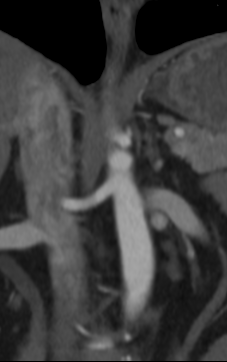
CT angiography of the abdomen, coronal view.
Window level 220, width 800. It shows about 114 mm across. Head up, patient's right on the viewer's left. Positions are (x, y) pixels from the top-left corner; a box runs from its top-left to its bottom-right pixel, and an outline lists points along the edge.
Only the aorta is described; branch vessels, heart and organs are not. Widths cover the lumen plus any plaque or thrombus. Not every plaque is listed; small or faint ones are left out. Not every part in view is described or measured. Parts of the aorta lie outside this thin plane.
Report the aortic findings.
Abdominal aorta: outline (114, 150) (123, 150) (129, 157) (128, 171) (142, 203) (142, 216) (150, 242) (151, 275) (144, 299) (137, 307) (128, 307) (126, 303) (128, 285) (124, 276) (115, 197) (109, 192) (106, 183) (110, 178) (109, 157)
- finding: not aneurysmal, dissected or narrowed
- size: cut off-center by this plane